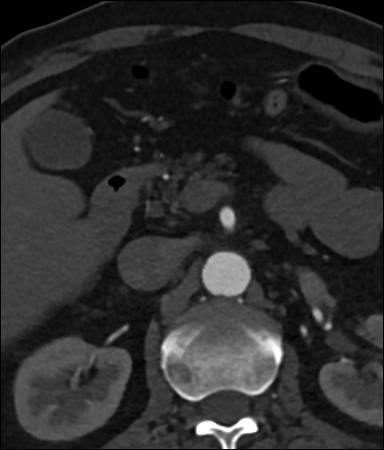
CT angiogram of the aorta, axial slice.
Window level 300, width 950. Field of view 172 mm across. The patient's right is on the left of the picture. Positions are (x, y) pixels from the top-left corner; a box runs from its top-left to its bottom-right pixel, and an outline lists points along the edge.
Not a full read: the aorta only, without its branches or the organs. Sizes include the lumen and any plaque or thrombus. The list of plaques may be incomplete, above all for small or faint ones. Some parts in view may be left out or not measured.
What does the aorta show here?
Aorta outline (216, 254) (235, 254) (245, 263) (248, 281) (239, 293) (213, 293) (204, 282) (203, 270) (209, 259): single lumen, without aneurysm or stenosis, about 20 mm across. Patent lumen: about 430 HU.